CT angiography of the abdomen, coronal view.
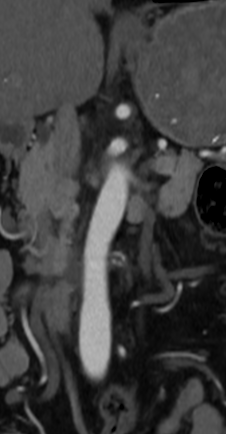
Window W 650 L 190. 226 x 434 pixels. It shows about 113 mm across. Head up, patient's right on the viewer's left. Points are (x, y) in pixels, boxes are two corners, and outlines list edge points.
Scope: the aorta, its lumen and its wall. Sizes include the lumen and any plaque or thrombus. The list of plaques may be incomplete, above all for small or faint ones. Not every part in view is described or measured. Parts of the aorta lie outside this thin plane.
Aorta:
Abdominal aorta outline (115, 168) (122, 168) (126, 177) (121, 213) (108, 237) (103, 257) (104, 297) (108, 312) (108, 356) (102, 372) (92, 374) (85, 365) (81, 350) (81, 324) (87, 280) (85, 277) (87, 275) (86, 248) (100, 196) (109, 175): not aneurysmal, dissected or narrowed, up to about 14 mm wide on this picture.
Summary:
No aneurysm, dissection or stenosis here.